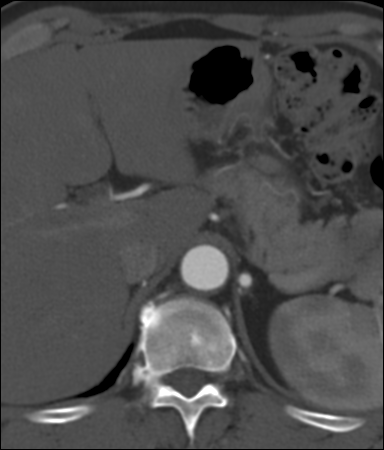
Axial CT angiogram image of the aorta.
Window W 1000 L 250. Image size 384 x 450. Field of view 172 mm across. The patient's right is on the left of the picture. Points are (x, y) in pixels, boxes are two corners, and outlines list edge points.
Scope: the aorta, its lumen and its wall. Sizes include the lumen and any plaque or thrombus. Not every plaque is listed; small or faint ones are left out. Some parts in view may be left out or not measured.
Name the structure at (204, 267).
Lumen of the aorta.
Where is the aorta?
(182, 245)-(227, 288).
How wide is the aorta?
About 20 mm across.
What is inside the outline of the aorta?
Lumen: about 440 HU.
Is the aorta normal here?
Not aneurysmal, dissected or narrowed.